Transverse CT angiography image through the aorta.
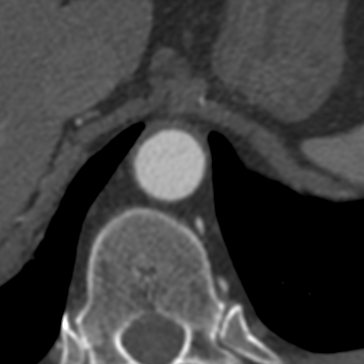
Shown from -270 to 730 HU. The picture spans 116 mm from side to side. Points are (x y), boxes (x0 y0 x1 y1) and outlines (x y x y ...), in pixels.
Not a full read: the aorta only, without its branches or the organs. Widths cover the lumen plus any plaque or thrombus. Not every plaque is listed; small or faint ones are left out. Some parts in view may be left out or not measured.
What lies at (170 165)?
Lumen of the aorta.
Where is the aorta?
(137 132 201 196).
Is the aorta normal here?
No aneurysm, dissection or stenosis.
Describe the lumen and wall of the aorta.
Lumen: about 430 HU.
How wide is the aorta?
Measuring 21 by 21 mm.